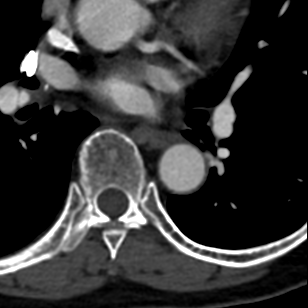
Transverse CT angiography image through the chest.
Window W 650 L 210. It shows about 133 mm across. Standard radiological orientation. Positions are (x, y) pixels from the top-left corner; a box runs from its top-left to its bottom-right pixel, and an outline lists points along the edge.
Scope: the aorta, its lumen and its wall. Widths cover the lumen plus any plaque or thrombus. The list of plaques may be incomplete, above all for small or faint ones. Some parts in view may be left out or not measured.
FINDINGS
Descending aorta (162, 146)-(203, 189): single lumen, without aneurysm or stenosis, diameter about 19 mm.
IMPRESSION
No aneurysm, dissection or stenosis here.